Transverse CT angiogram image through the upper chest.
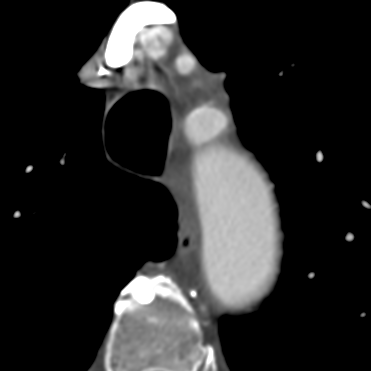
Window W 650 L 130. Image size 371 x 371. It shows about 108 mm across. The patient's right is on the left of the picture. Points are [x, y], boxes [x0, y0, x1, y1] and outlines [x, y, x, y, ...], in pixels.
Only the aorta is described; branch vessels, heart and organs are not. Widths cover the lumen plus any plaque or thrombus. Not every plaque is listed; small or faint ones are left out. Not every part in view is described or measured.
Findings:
Aortic arch [185, 106, 276, 305]: single lumen, without aneurysm or stenosis, seen along its length, about 22 mm in width. Contrast-filled lumen: near 290 HU.
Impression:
No aneurysm, dissection or stenosis here.